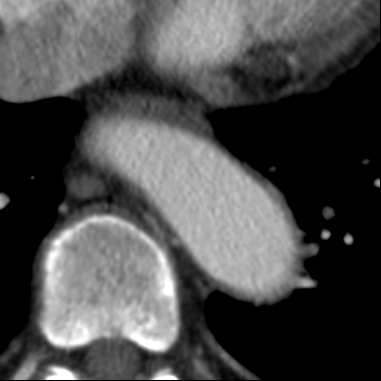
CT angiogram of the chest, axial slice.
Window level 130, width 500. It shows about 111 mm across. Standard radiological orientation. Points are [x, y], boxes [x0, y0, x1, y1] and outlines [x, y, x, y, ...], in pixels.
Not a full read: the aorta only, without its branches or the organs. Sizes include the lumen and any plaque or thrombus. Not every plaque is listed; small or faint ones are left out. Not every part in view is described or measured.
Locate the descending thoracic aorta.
Outline [119, 121, 154, 123, 200, 139, 257, 183, 279, 207, 290, 229, 293, 257, 286, 278, 266, 293, 249, 293, 216, 279, 188, 249, 151, 195, 98, 145, 98, 135, 110, 123].
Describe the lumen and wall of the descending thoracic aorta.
Patent lumen: about 220 HU.
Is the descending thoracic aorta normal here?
Not aneurysmal, dissected or narrowed.
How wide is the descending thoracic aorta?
Cut lengthwise, about 28 mm wide.